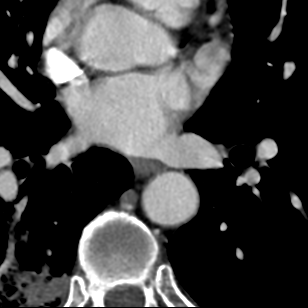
CT angiogram of the chest, axial slice.
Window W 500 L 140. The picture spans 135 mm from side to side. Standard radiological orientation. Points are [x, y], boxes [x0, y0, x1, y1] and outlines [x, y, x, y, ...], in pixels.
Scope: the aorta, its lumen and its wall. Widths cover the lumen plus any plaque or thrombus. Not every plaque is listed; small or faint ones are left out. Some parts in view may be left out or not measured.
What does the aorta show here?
[{"segment": "descending aorta", "location": "[142, 172, 198, 224]", "finding": "single lumen, without aneurysm or stenosis", "size": "about 24 mm across"}]